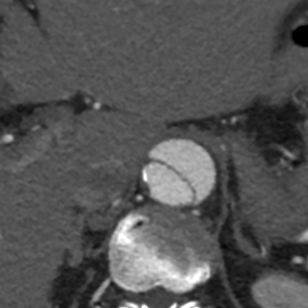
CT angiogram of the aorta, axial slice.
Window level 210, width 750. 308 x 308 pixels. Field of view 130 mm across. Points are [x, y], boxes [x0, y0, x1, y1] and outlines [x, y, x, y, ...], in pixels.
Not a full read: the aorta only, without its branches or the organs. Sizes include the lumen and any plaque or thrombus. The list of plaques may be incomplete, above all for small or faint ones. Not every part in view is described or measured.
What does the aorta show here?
Aorta: [141, 139, 213, 203]
- finding: dissected, with a true and a false lumen
- size: about 29 mm across
- true lumen: [168, 187], along the right posterior wall, near 360 HU
- false lumen: outline [170, 139, 192, 141, 210, 157, 213, 164, 213, 182, 200, 200, 196, 200, 196, 190, 192, 186, 192, 196, 188, 195, 187, 185, 190, 182, 181, 177, 178, 170, 150, 156, 159, 144], along the left anterior wall, about 330 HU
- wall calcification: [145, 177], along the right wall